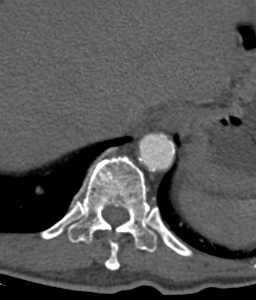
Transverse CT angiography image through the aorta.
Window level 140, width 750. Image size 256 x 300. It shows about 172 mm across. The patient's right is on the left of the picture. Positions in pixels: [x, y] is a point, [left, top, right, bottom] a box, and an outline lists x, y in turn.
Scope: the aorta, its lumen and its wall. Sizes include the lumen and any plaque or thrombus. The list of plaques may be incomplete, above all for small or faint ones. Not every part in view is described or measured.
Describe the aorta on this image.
Aorta [135, 133, 174, 172]: single lumen, without aneurysm or stenosis, 26 x 26 mm. Patent lumen: outline [155, 134, 158, 136, 166, 136, 166, 140, 169, 144, 169, 152, 172, 155, 170, 163, 164, 168, 158, 168, 154, 165, 150, 168, 143, 162, 143, 157, 140, 154, 140, 142, 142, 139, 147, 135], about 280 HU. Non-calcified wall material: [137, 149], on the right side, near 40 HU. Wall calcification: [140, 159], on the right posterior side; [153, 169], along the posterior wall; [173, 151], on the left side.